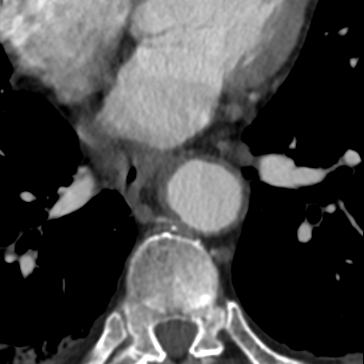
CT angiogram of the chest, axial slice.
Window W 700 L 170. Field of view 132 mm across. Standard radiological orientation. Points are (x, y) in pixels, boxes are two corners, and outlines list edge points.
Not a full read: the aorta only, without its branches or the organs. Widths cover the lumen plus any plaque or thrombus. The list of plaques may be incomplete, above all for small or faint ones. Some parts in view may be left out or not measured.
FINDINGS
Descending thoracic aorta (159, 153)-(245, 237): wider than usual, diameter about 31 mm. Patent lumen: outline (196, 159) (217, 164) (239, 184) (236, 216) (215, 231) (189, 226) (167, 200) (167, 186) (172, 176) (180, 166), about 300 HU. Non-calcified wall material: (171, 214), along the right posterior wall.
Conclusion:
Mild dilatation of the descending thoracic aorta. Non-calcified plaque or thrombus.